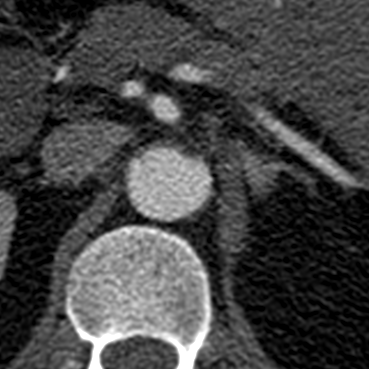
Transverse CT angiogram image through the aorta.
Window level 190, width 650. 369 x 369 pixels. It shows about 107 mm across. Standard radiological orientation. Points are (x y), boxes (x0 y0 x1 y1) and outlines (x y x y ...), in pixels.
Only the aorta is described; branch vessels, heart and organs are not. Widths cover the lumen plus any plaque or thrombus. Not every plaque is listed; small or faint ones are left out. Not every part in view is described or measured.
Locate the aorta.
Outline (155 147 168 147 187 158 199 158 209 170 209 196 187 215 153 219 134 205 127 189 130 163).
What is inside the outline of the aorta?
True lumen: outline (155 147 176 149 178 153 157 155 144 162 143 154), on the anterior side, near 270 HU. False lumen: (170 180), about 300 HU.
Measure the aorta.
25 x 21 mm.
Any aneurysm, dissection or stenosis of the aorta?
Dissected, with a true and a false lumen.